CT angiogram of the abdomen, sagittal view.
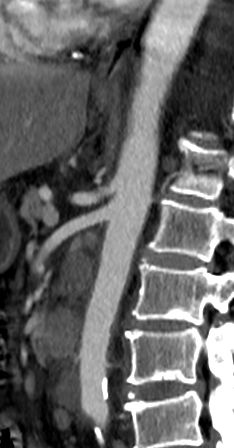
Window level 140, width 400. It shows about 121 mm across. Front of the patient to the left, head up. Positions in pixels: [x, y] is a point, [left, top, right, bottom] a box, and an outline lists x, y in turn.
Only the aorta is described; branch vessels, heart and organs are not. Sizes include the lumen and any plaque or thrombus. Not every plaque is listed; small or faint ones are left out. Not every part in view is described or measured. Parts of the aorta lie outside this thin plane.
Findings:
Aorta from the descending thoracic part to the abdominal part outline [159, 0, 210, 2, 158, 105, 167, 110, 158, 115, 155, 129, 151, 201, 110, 337, 107, 418, 91, 420, 82, 408, 75, 358, 107, 230, 107, 221, 95, 220, 95, 213, 113, 197, 103, 195, 105, 180, 119, 166, 129, 134, 136, 88, 131, 79, 144, 58, 143, 39]: not aneurysmal, dissected or narrowed, greatest width here about 23 mm. Non-calcified wall material: [109, 358]; [114, 326]; [136, 78].
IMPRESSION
No aneurysm, dissection or stenosis here. Atherosclerosis, with non-calcified plaque or thrombus.